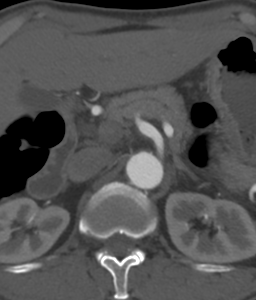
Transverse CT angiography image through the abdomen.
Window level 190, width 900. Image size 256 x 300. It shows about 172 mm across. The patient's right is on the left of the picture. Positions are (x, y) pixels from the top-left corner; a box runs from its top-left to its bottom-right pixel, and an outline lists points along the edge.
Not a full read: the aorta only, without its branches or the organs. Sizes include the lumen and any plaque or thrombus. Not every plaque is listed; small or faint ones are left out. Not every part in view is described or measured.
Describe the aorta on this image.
Abdominal aorta (127, 153)-(161, 187): not aneurysmal, dissected or narrowed, diameter about 23 mm. Contrast-filled lumen: near 390 HU.